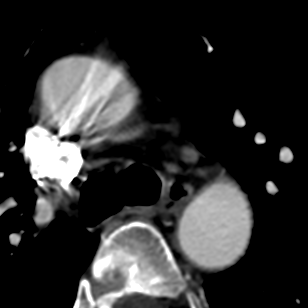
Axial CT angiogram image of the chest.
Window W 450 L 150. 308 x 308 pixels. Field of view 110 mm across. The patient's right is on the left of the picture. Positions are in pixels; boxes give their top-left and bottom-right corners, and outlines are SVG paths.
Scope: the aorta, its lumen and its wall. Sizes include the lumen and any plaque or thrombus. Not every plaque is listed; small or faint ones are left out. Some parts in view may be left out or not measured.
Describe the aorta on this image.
Ascending aorta x1=39 y1=57 x2=132 y2=135: no aneurysm, dissection or stenosis, 34 x 28 mm.
Descending aorta x1=178 y1=188 x2=249 y2=268: not aneurysmal, dissected or narrowed, short axis about 24 mm (oblique cut).